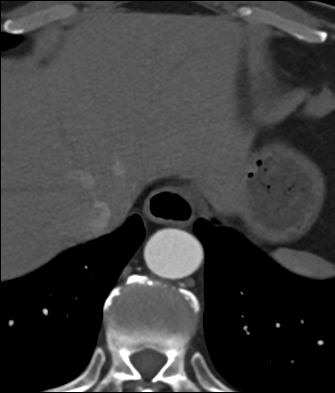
Axial CT angiogram image of the chest.
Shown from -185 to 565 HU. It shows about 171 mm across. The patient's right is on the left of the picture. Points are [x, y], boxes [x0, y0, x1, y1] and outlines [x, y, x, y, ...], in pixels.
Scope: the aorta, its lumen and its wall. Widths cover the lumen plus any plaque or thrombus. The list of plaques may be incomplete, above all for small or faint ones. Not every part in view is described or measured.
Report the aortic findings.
Descending thoracic aorta [145, 229, 201, 277]: single lumen, without aneurysm or stenosis, measuring 29 by 25 mm.